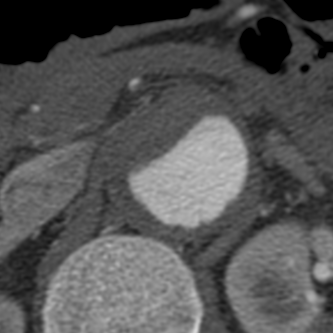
Transverse CT angiography image through the abdomen.
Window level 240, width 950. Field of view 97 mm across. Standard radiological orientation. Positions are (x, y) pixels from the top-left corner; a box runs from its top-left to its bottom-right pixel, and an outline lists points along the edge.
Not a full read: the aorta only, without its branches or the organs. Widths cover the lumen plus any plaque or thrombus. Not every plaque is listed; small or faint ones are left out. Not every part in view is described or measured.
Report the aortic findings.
Abdominal aorta outline (176, 99) (201, 102) (222, 111) (241, 130) (252, 162) (250, 188) (241, 208) (222, 227) (190, 239) (164, 236) (143, 227) (122, 204) (113, 176) (115, 151) (125, 129) (143, 111): aneurysmal, measuring 41 by 40 mm. Lumen: outline (205, 118) (226, 120) (239, 133) (247, 159) (245, 177) (239, 192) (209, 222) (201, 218) (193, 226) (164, 223) (136, 197) (131, 189) (131, 174) (162, 159). Non-calcified wall material: (165, 128), nearly circumferential, about 60 HU.